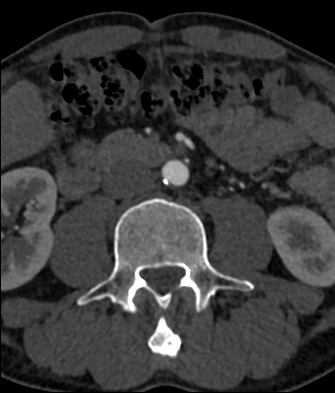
Transverse CT angiogram image through the abdomen.
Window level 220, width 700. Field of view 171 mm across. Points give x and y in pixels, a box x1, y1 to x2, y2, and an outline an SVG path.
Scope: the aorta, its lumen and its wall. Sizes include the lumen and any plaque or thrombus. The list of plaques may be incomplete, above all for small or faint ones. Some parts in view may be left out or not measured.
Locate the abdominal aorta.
x1=162 y1=161 x2=188 y2=184.
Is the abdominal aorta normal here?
Normal.
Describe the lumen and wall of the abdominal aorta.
Patent lumen: near 330 HU.
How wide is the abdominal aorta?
About 13 mm across.